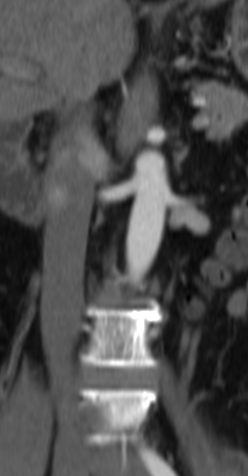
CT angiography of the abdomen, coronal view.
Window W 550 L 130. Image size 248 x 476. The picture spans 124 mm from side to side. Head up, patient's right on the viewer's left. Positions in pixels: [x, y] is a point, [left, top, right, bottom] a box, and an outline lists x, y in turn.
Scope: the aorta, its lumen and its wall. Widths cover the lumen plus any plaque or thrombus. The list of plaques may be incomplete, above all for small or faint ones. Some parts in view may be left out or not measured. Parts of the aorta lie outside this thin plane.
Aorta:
Abdominal aorta outline [145, 153, 155, 153, 162, 159, 163, 179, 169, 192, 169, 198, 163, 206, 157, 246, 139, 277, 131, 277, 128, 236, 138, 194, 131, 187, 131, 183, 138, 171, 138, 160]: no aneurysm, dissection or stenosis, only partly in this plane.
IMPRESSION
No aneurysm, dissection or stenosis here.